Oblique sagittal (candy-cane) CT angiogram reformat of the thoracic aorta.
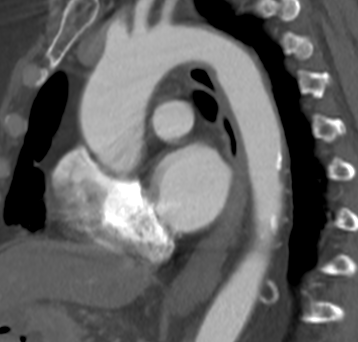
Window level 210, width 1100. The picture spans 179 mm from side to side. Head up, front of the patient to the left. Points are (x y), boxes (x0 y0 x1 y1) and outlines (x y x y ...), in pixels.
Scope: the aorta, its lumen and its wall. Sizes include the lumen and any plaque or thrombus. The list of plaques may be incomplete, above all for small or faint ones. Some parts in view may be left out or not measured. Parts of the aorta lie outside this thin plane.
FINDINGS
Aorta from the ascending part to the diaphragm outline (137 20 151 28 166 20 232 41 257 68 278 126 278 229 233 341 195 341 222 288 260 244 243 139 215 69 192 59 163 74 144 108 140 147 89 147 82 131 82 96 102 57 106 31 130 28): not aneurysmal, dissected or narrowed, up to about 32 mm wide on this picture. Calcified plaque: (272 221); (279 158).
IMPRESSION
No aneurysm, dissection or stenosis here. Atherosclerosis, with aortic wall calcification.